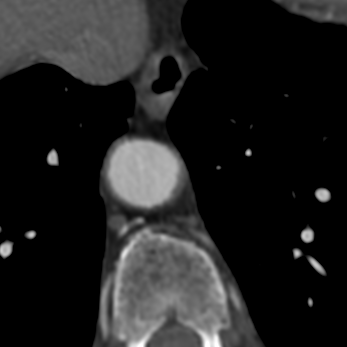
CT angiography of the chest, axial slice.
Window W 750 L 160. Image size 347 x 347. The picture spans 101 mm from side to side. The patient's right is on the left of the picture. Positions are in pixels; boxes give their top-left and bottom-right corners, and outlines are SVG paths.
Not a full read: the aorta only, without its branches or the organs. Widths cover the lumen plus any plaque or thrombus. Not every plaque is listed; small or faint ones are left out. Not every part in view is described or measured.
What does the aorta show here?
Descending aorta: outline M127 141H150L166 148L176 160V181L160 202L137 205L123 198L110 181V160Z
- finding: single lumen, without aneurysm or stenosis
- size: diameter about 20 mm
- contrast-filled lumen: near 290 HU